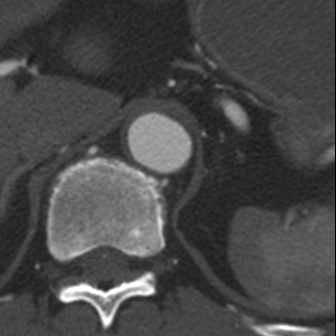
CT angiogram of the aorta, axial slice.
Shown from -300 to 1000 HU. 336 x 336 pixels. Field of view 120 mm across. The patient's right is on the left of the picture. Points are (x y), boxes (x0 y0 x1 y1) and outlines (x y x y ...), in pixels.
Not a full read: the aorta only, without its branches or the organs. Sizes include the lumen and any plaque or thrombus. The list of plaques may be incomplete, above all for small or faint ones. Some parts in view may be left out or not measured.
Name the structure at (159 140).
Contrast-filled lumen of the aorta.
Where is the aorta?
(129 114 190 171).
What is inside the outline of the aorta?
Contrast-filled lumen: about 490 HU.
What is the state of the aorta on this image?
Single lumen, without aneurysm or stenosis.
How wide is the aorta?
24 x 19 mm.